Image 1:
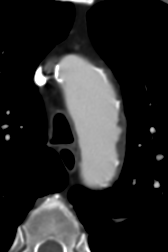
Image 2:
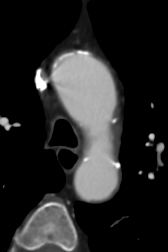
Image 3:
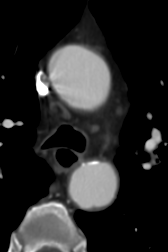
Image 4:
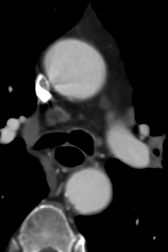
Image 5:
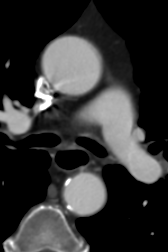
Consecutive axial CT angiography images running from head to feet.
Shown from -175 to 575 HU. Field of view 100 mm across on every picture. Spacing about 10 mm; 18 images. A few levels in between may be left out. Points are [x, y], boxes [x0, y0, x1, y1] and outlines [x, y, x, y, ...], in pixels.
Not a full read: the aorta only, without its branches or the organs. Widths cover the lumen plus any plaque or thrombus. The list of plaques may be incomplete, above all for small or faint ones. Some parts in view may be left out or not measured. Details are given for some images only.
Image 4. Ascending aorta outline [64, 39, 75, 39, 85, 43, 100, 55, 104, 65, 103, 79, 100, 87, 89, 96, 75, 97, 64, 95, 51, 87, 46, 79, 45, 55, 52, 45]: borderline calibre; not dissected or narrowed, 38 x 34 mm. Descending thoracic aorta outline [85, 169, 98, 170, 107, 178, 109, 182, 109, 199, 97, 210, 87, 214, 78, 214, 67, 203, 66, 186, 74, 173]: not aneurysmal, dissected or narrowed, 29 x 26 mm. Non-calcified wall material: [71, 206], on the right posterior side.
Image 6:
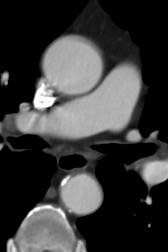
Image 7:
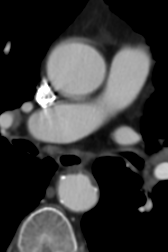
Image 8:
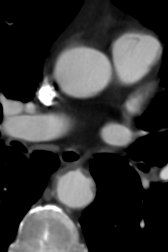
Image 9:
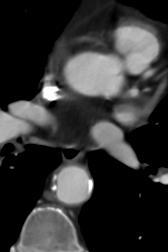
Image 9. Descending thoracic aorta outline [65, 165, 79, 166, 93, 181, 90, 194, 77, 203, 65, 203, 52, 190, 52, 180, 56, 172]: not aneurysmal, dissected or narrowed, 25 x 23 mm. Calcified plaque: [54, 187], on the right side; [90, 184], on the left side.
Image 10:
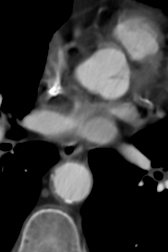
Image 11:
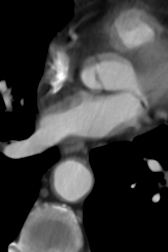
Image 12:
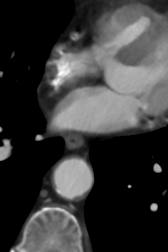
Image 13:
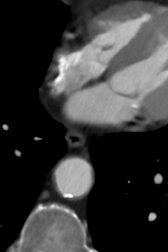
Image 10. Descending thoracic aorta outline [66, 161, 83, 163, 91, 175, 89, 193, 83, 199, 73, 203, 65, 203, 52, 191, 51, 173, 60, 163]: no aneurysm, dissection or stenosis, about 25 mm across.
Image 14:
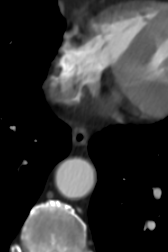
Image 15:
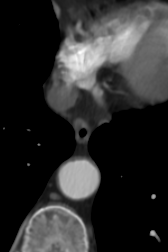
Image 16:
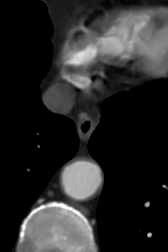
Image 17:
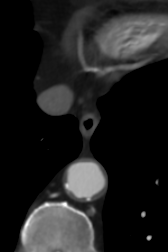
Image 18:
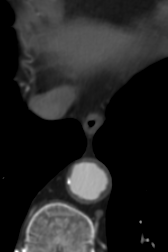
Image 14. Descending thoracic aorta outline [74, 159, 83, 160, 91, 167, 93, 182, 85, 194, 69, 197, 57, 185, 57, 171, 64, 162]: single lumen, without aneurysm or stenosis, about 23 mm across.
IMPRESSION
Borderline calibre of the ascending aorta, seen from images 4 to 6. No dissection or stenosis on these images. Atherosclerosis, with calcified and non-calcified wall material.